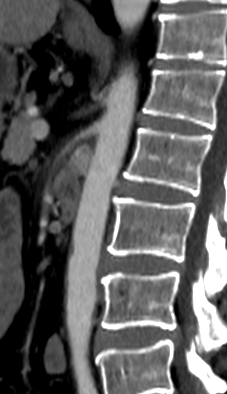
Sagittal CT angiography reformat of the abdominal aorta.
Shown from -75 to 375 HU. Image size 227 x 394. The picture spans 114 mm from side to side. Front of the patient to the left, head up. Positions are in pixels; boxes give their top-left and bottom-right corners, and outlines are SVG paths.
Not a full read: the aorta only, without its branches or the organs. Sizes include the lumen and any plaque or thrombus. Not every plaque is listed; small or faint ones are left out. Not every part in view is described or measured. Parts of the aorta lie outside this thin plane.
Aorta:
Descending thoracic aorta x1=114 y1=0 x2=148 y2=25: single lumen, without aneurysm or stenosis, only partly in this plane.
Abdominal aorta outline M126 73L131 74L129 77L133 81L131 119L119 167L108 191L93 284L95 299L82 355L71 341L67 321L74 231L83 189L100 139V123L108 112V96L116 81Z: not aneurysmal, dissected or narrowed, cut off-center by this plane.
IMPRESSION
No aneurysm, dissection or stenosis here.